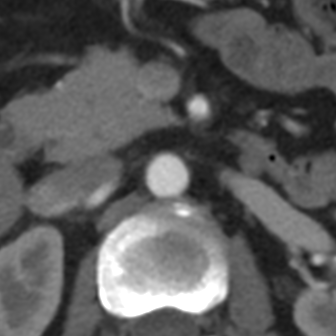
Transverse CT angiography image through the abdomen.
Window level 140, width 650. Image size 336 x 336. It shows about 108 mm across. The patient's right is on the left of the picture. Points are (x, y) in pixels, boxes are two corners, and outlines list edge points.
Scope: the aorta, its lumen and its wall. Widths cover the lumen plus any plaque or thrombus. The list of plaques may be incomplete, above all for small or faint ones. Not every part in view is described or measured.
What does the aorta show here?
Abdominal aorta: (150, 157)-(184, 193)
- finding: unremarkable
- size: diameter about 12 mm